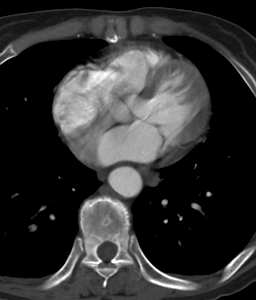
CT angiography of the chest, axial slice.
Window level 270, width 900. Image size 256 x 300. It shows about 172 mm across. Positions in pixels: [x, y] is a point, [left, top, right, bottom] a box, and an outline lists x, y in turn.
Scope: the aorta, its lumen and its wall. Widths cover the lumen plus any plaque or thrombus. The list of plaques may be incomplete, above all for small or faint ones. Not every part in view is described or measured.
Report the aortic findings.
Descending thoracic aorta [109, 167, 140, 196]: not aneurysmal, dissected or narrowed, 22 x 19 mm.